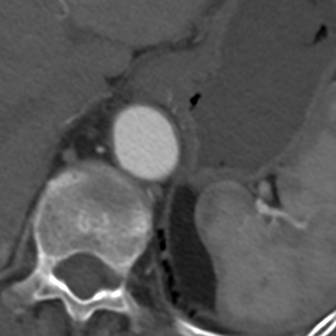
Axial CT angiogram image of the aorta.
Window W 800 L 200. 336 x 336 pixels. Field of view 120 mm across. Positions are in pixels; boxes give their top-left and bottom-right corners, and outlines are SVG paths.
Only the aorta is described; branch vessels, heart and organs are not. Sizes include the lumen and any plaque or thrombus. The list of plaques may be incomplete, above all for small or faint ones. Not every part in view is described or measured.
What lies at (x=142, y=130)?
Contrast-filled lumen of the aorta.
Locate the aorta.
Outline M136 103H152L164 108L182 135L178 160L157 177L130 173L111 150L110 129L115 116L123 108Z.
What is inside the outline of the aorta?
Contrast-filled lumen: outline M139 106L157 112L165 120L176 146L174 163L157 177L134 173L123 165L117 154L115 124L127 110Z, near 340 HU. Non-calcified wall material: (x=174, y=129), along the left anterior wall.
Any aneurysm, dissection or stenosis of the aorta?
No aneurysm, dissection or stenosis.
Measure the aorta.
Measuring 28 by 25 mm.